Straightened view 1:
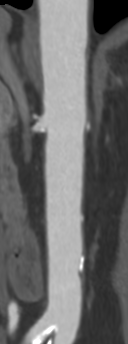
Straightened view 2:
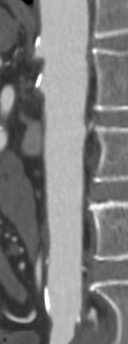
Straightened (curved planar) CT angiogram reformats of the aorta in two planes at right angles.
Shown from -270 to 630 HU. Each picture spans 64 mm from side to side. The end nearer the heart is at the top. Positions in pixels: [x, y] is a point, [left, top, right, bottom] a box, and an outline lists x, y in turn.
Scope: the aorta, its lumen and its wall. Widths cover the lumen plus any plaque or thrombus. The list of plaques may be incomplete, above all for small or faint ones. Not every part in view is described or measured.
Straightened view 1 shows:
Aorta from the diaphragm to the abdominal part outline [38, 0, 88, 0, 88, 57, 85, 61, 88, 127, 83, 132, 82, 247, 78, 248, 84, 261, 79, 323, 72, 343, 53, 343, 32, 327, 48, 303, 47, 136, 45, 131, 36, 128, 39, 113, 43, 112]: single lumen, without aneurysm or stenosis, greatest width here about 24 mm. Wall calcification: [49, 330]; [80, 266].
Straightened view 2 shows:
Aorta from the diaphragm to the abdominal part outline [39, 0, 87, 0, 88, 4, 88, 87, 82, 150, 82, 308, 69, 343, 51, 343, 49, 340, 52, 323, 43, 300, 44, 283, 48, 277, 44, 252, 48, 246, 44, 232, 48, 227, 43, 148, 44, 95, 35, 83, 43, 66, 34, 55, 35, 38, 41, 31]: single lumen, without aneurysm or stenosis, up to about 25 mm wide on this picture. Wall calcification: [38, 41]; [38, 81]; [46, 298].
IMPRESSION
No aneurysm, dissection or stenosis here. Atherosclerosis, with calcified plaque.